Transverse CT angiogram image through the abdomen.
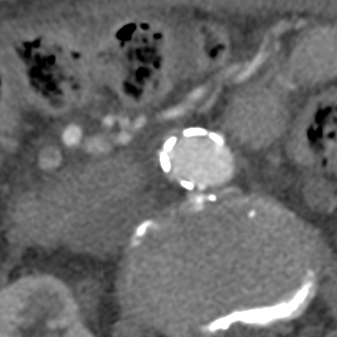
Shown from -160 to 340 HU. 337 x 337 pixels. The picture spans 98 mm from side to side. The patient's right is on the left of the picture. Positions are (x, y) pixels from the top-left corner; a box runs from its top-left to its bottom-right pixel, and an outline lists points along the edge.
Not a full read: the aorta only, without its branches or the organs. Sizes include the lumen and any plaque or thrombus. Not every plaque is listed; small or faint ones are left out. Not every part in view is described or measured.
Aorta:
Abdominal aorta (161, 127)-(231, 188): no aneurysm, dissection or stenosis, about 18 mm wide, cut at a slant. Contrast-filled lumen: outline (184, 136) (196, 136) (198, 141) (208, 137) (215, 141) (216, 152) (226, 148) (231, 155) (231, 174) (224, 181) (209, 184) (179, 180) (172, 174) (170, 157) (174, 144), near 210 HU. Calcified plaque: (165, 164), on the right side; (187, 185), on the posterior side; (193, 131), on the anterior side.
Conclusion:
No aneurysm, dissection or stenosis here. Atherosclerosis, with aortic wall calcification.